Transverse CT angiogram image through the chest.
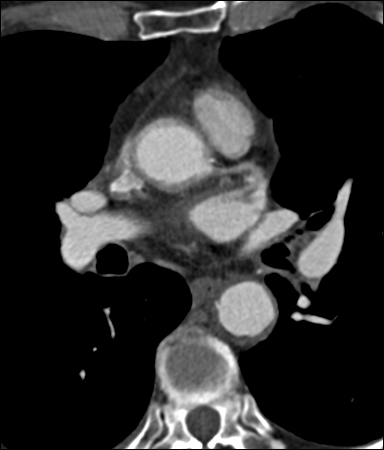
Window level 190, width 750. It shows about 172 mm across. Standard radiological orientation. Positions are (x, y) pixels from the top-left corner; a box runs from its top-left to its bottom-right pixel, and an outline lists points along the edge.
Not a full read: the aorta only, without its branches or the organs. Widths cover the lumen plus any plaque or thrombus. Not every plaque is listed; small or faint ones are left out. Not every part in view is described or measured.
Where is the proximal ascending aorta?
(137, 123)-(210, 182).
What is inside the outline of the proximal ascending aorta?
Patent lumen: near 360 HU.
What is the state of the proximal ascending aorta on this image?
Not aneurysmal, dissected or narrowed.
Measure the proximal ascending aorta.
Short axis about 26 mm (oblique cut).
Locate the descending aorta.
(213, 281)-(276, 344).
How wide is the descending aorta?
Measuring 28 by 28 mm.
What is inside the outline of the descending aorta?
Patent lumen: (245, 309). Non-calcified wall material: (244, 339), on the posterior side, about 40 HU.
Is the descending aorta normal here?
Single lumen, without aneurysm or stenosis.